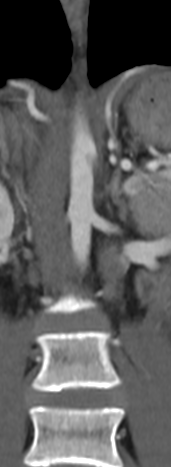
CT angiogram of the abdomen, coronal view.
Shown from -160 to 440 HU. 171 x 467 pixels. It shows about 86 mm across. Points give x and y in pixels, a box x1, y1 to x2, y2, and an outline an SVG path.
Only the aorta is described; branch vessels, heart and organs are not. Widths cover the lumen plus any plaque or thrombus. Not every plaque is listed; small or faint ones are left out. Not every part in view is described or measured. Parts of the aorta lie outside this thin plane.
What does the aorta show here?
Aorta from the diaphragm to the abdominal part x1=69 y1=124 x2=95 y2=258: single lumen, without aneurysm or stenosis, greatest width here about 12 mm.